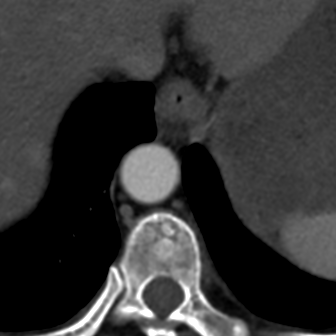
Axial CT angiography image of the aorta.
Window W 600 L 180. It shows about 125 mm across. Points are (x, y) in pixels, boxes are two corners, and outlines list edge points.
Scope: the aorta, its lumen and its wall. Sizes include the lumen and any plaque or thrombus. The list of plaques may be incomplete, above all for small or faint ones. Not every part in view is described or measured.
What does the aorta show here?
[{"segment": "aorta", "location": "outline (146, 145) (162, 147) (177, 162) (177, 181) (162, 198) (153, 202) (133, 197) (122, 180) (122, 167) (127, 157)", "finding": "single lumen, without aneurysm or stenosis", "size": "22 x 20 mm"}]